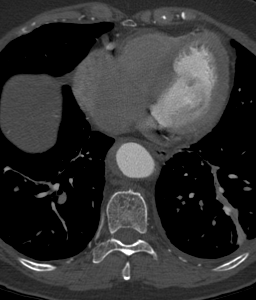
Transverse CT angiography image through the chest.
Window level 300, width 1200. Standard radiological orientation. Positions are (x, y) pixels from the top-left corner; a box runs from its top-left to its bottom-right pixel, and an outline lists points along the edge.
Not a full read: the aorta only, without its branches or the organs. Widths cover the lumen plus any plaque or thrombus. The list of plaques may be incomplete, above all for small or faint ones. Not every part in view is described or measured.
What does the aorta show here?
[{"segment": "descending thoracic aorta", "location": "(109, 142)-(153, 177)", "finding": "non-enhancing thickening of the wall", "patent lumen": "outline (132, 143) (138, 144) (144, 148) (151, 157) (153, 167) (148, 175) (139, 177) (128, 176) (119, 167) (116, 158) (118, 150) (123, 144) (130, 145), 80% of the cross-section", "wall thickening": "outline (118, 143) (121, 143) (121, 145) (116, 152) (115, 158) (121, 173) (115, 171) (109, 162) (110, 151), on the right side"}]